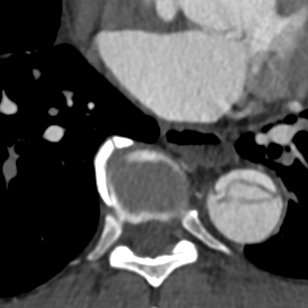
Axial CT angiogram image of the chest.
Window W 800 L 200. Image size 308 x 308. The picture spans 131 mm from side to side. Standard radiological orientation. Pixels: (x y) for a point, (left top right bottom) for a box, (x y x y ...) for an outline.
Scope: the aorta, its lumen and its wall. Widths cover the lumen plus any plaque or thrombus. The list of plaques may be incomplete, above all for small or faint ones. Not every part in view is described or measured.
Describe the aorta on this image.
Descending aorta: (208 170 281 240)
- finding: dissected, with a true and a false lumen
- size: 31 x 30 mm
- true lumen: (231 187), on the anterior side, about 370 HU
- false lumen: outline (211 194 221 197 219 203 225 200 251 203 252 200 279 197 281 212 275 225 261 239 233 240 212 221 208 207 208 197), along the posterior wall, about 360 HU